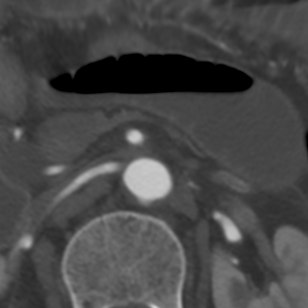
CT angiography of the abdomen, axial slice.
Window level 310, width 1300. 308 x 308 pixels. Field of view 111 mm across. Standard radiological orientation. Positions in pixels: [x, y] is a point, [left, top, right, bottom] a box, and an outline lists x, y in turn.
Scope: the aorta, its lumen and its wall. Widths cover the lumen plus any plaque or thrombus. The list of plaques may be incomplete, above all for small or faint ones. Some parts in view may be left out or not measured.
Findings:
Abdominal aorta [124, 159, 171, 201]: single lumen, without aneurysm or stenosis, 18 x 15 mm.
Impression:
No aneurysm, dissection or stenosis here.